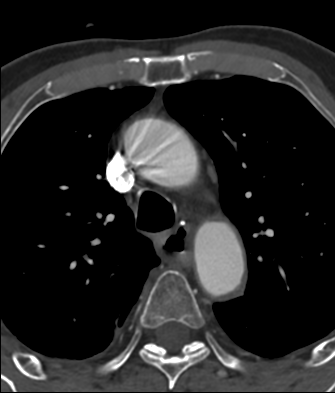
Transverse CT angiogram image through the chest.
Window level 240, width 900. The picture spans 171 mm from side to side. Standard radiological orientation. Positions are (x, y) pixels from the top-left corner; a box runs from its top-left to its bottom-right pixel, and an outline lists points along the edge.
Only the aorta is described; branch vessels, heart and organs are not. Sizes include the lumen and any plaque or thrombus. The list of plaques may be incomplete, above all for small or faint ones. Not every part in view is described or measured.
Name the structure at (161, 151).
Patent lumen of the ascending aorta.
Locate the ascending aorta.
(124, 118)-(197, 186).
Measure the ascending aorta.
Short axis about 31 mm (oblique cut).
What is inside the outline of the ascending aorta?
Patent lumen: about 390 HU.
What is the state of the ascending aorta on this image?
Not aneurysmal, dissected or narrowed.
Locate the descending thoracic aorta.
(194, 221)-(244, 295).
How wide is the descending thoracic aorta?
About 26 mm wide, cut at a slant.
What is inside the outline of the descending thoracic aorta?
Patent lumen: about 370 HU.
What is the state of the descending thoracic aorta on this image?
No aneurysm, dissection or stenosis.